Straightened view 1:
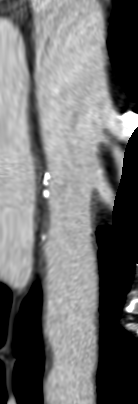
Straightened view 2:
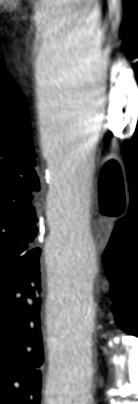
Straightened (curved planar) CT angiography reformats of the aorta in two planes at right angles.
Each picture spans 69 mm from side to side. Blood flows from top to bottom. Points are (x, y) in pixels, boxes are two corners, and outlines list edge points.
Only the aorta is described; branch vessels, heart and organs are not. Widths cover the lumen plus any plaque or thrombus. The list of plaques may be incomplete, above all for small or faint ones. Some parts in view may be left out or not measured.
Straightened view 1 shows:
Aorta from the ascending part to the descending thoracic part (31, 0)-(112, 403): borderline in width in the ascending part, below aneurysm size; no dissection or stenosis, up to about 35 mm wide on this picture. Non-calcified plaque or thrombus: (50, 357), about 30 HU. Calcified plaque: (47, 176).
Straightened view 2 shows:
Aorta from the ascending part to the descending thoracic part (34, 0)-(107, 403): slightly wide in the ascending part (borderline), with no dissection or stenosis, up to about 35 mm wide on this picture. Calcified plaque: (47, 176).
Impression:
Borderline calibre of the ascending aorta. Atherosclerosis, with calcified plaque and non-calcified plaque or thrombus.